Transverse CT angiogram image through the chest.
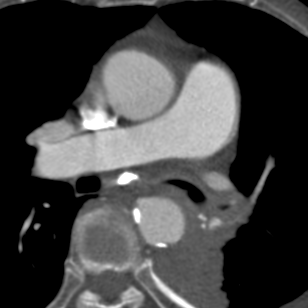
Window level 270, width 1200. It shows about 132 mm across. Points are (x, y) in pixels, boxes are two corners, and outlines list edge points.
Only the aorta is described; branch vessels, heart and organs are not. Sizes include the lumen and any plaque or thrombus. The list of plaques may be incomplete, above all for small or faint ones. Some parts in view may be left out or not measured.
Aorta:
Ascending aorta (104, 52)-(172, 118): no aneurysm, dissection or stenosis, about 29 mm across.
Descending thoracic aorta (132, 199)-(183, 246): no aneurysm, dissection or stenosis, measuring 24 by 19 mm. Contrast-filled lumen: near 440 HU. Wall calcification: (136, 213), along the right wall; (161, 244), on the posterior side.
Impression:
No aneurysm, dissection or stenosis here. Atherosclerosis, with calcified plaque.